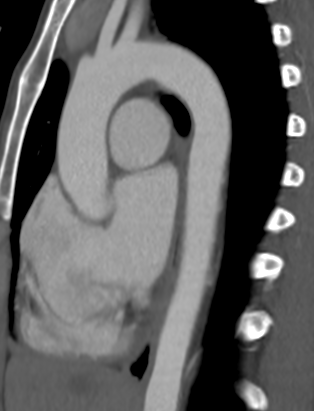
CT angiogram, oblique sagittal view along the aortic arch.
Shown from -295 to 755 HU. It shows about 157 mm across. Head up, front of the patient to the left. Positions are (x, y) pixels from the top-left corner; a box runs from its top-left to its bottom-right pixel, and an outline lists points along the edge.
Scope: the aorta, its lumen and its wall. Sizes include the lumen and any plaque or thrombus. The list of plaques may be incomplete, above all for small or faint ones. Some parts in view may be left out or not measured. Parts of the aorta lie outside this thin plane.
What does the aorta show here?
Aorta from the ascending part to the diaphragm outline (131, 26) (137, 26) (136, 41) (176, 46) (207, 66) (228, 119) (206, 282) (175, 410) (144, 408) (183, 259) (192, 110) (178, 93) (146, 77) (121, 93) (107, 118) (108, 197) (71, 197) (59, 172) (60, 124) (78, 64) (95, 52) (100, 38) (112, 36) (116, 43): unremarkable, greatest width here about 25 mm.